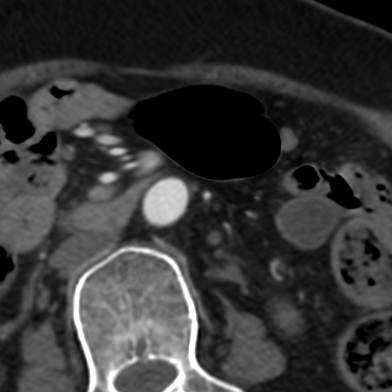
Transverse CT angiography image through the abdomen.
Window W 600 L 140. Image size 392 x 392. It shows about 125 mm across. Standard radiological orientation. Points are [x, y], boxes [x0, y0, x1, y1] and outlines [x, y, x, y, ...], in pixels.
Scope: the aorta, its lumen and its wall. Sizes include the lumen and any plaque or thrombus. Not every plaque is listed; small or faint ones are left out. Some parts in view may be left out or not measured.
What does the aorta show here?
Abdominal aorta [145, 180, 186, 223]: no aneurysm, dissection or stenosis, 16 x 12 mm.